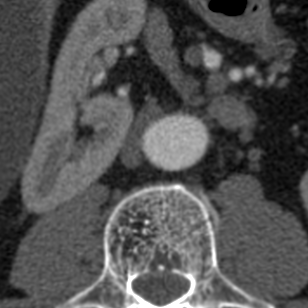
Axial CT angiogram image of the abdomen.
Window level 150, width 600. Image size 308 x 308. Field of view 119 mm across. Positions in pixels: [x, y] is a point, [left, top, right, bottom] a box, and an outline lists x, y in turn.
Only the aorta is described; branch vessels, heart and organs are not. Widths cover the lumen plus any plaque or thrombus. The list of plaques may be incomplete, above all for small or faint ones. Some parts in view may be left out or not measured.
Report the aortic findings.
Abdominal aorta [144, 116, 205, 168]: no aneurysm, dissection or stenosis, short axis about 20 mm (oblique cut).